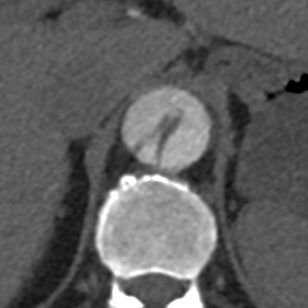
Transverse CT angiogram image through the aorta.
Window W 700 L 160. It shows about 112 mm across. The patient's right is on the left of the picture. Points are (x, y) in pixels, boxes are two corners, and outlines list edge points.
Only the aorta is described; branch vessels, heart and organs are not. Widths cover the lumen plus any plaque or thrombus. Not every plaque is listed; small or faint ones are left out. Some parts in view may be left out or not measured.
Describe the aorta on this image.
[{"segment": "aorta", "location": "(124, 89)-(208, 169)", "finding": "dissected, with a true and a false lumen", "size": "31 x 29 mm", "true lumen": "outline (143, 132) (154, 141) (156, 148) (157, 157) (151, 163) (143, 162) (137, 156) (144, 145) (141, 141), on the right posterior side, near 280 HU", "false lumen": "(185, 142), around most of the circumference, near 260 HU"}]